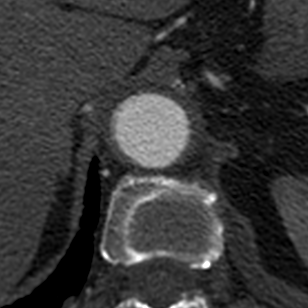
Axial CT angiography image of the aorta.
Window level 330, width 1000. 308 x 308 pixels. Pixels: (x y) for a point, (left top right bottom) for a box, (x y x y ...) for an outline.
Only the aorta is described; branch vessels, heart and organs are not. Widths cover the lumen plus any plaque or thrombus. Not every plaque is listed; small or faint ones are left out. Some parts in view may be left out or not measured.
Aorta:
Aorta outline (143 94 170 100 182 109 187 121 189 132 182 150 164 166 144 166 128 155 116 138 116 112 128 98): not aneurysmal, dissected or narrowed.
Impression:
No aneurysm, dissection or stenosis here.